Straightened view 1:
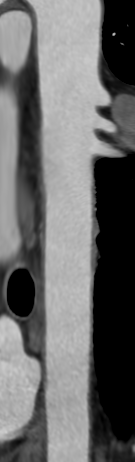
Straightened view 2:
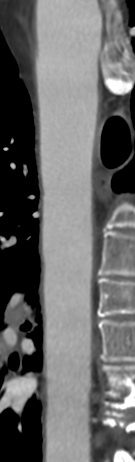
CT angiography: the aorta straightened along its center line, two perpendicular views.
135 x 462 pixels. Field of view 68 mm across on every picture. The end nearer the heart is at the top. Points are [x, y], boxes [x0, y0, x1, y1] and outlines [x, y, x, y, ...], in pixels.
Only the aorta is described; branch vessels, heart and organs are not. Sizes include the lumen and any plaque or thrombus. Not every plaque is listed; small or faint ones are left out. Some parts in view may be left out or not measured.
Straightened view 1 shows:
[{"segment": "aorta from the ascending part to the descending thoracic part", "location": "[28, 0, 106, 461]", "finding": "no aneurysm, dissection or stenosis", "size": "up to about 30 mm wide on this picture"}]
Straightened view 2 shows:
[{"segment": "aorta from the ascending part to the descending thoracic part", "location": "[36, 0, 101, 461]", "finding": "single lumen, without aneurysm or stenosis", "size": "up to about 31 mm wide on this picture"}]
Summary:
No aneurysm, dissection or stenosis here.